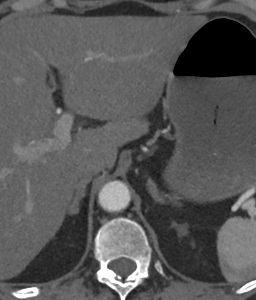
Transverse CT angiography image through the aorta.
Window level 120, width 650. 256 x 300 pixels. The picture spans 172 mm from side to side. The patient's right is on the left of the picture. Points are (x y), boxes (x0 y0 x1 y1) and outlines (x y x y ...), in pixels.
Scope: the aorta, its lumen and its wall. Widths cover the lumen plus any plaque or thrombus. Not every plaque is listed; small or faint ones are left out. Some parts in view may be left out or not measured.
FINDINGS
Aorta (99 181 129 210): not aneurysmal, dissected or narrowed, about 20 mm across.
Impression:
No aneurysm, dissection or stenosis here.